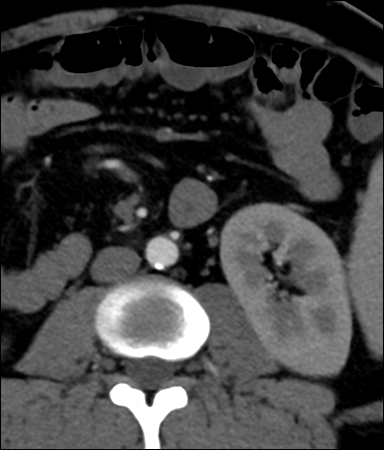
CT angiography of the abdomen, axial slice.
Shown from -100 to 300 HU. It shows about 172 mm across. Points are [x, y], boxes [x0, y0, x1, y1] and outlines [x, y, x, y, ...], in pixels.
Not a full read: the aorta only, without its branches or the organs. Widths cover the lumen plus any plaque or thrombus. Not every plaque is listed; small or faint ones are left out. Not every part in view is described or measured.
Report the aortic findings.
Abdominal aorta [147, 239, 176, 267]: not aneurysmal, dissected or narrowed, 13 x 13 mm. Wall calcification: [158, 266], along the posterior wall.